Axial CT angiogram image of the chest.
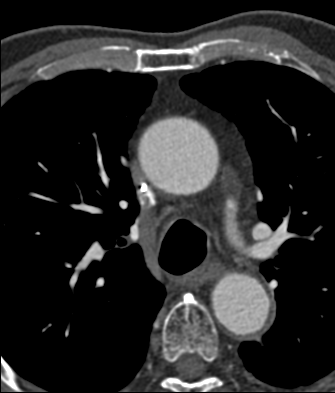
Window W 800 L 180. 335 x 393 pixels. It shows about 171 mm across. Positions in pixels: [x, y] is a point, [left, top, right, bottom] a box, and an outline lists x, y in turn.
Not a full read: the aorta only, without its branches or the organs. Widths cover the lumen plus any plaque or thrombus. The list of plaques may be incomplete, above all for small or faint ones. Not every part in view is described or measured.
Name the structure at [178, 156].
Contrast-filled lumen of the ascending aorta.
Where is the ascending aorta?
[140, 118, 216, 193].
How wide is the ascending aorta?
Measuring 41 by 38 mm.
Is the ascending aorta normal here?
Mild dilatation; no dissection or stenosis.
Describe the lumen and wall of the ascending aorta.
Contrast-filled lumen: near 310 HU.
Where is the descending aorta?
[214, 275, 273, 338].
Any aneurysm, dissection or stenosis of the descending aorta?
Wider than usual; no dissection or stenosis.
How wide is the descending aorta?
About 32 mm across.
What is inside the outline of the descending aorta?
Contrast-filled lumen: near 310 HU. Non-calcified plaque or thrombus: [267, 323], on the left posterior side.